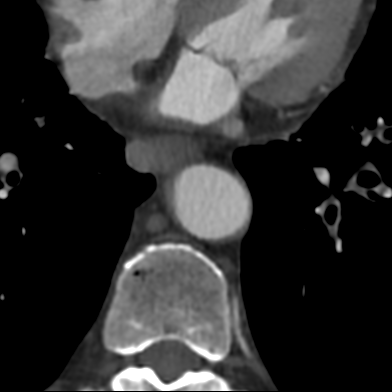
Transverse CT angiography image through the chest.
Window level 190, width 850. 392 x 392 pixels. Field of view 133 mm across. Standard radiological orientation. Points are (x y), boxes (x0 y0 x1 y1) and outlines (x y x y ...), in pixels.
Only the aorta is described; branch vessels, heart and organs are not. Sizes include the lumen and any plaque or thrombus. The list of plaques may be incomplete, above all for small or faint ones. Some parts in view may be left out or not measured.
Aorta:
Descending aorta (176 167 248 237): no aneurysm, dissection or stenosis, about 23 mm wide, cut at a slant. Contrast-filled lumen: about 320 HU.
Conclusion:
No aneurysm, dissection or stenosis here.